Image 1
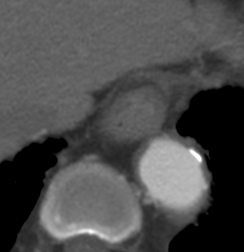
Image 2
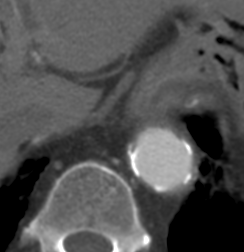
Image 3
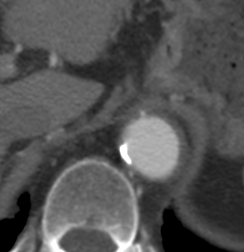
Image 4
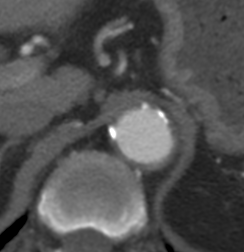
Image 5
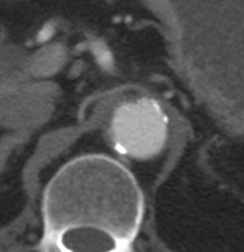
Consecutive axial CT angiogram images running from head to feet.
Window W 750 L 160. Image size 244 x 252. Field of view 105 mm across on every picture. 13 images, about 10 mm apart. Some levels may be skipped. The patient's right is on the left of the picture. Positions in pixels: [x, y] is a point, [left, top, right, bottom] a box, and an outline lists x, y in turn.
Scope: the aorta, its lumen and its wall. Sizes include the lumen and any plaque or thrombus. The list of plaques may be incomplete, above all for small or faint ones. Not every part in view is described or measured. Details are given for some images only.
Image 1. Aorta [138, 136, 207, 216]: not aneurysmal, dissected or narrowed, about 30 mm wide, cut at a slant. Lumen: [176, 181]. Non-calcified wall material: [179, 140], on the anterior side; [189, 210], along the posterior wall. Calcified plaque: [197, 156], on the left anterior side.
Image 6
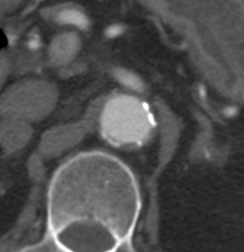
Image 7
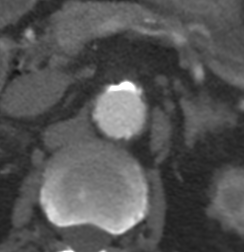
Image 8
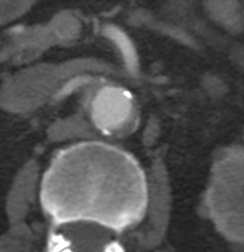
Image 8. Abdominal aorta [91, 81, 140, 137]: no aneurysm, dissection or stenosis, about 23 mm across. Lumen: [110, 107], on the right anterior side. Non-calcified wall material: [125, 128], on the left posterior side; [135, 104], on the left side. Calcified plaque: [127, 94], on the left anterior side.
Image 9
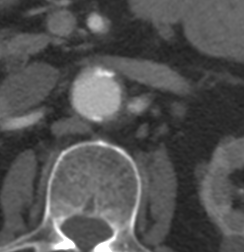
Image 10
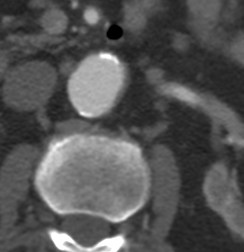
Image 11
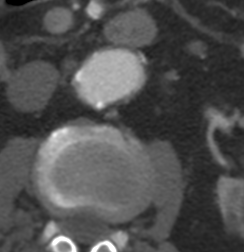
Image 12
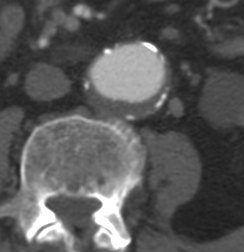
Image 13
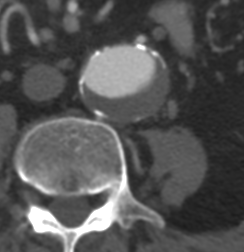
Image 13. Abdominal aorta [78, 44, 170, 120]: aneurysmal dilatation, about 33 mm wide, cut at a slant. Lumen: [119, 71], along the right anterior wall. Non-calcified wall material: [142, 101], on the left posterior side. Calcified plaque: [97, 53], along the right anterior wall; [98, 113], on the right posterior side; [139, 46], on the left anterior side.
Conclusion:
Aneurysm of the abdominal aorta, seen from images 12 to 13, widest on image 13 (short axis about 33 mm). Mild dilatation of the aorta, seen on image 5. Calcified plaque and non-calcified plaque or thrombus.